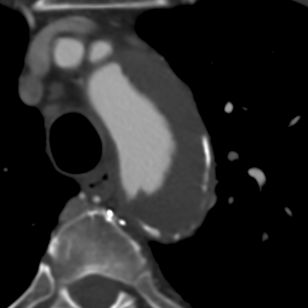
Transverse CT angiography image through the upper chest.
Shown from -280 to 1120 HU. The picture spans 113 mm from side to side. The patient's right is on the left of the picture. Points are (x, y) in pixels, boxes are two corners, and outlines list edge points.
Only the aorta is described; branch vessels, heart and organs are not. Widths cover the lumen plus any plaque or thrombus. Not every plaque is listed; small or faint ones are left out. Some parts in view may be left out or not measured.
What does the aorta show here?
Aortic arch: outline (94, 42) (110, 44) (118, 50) (142, 51) (164, 62) (178, 75) (195, 102) (211, 151) (215, 187) (196, 230) (179, 241) (154, 241) (128, 219) (122, 203) (121, 184) (106, 153) (108, 131) (89, 101) (88, 70) (81, 65) (61, 67) (57, 63) (57, 55) (62, 50)
- finding: non-enhancing wall thickening beside the lumen
- size: seen along its length, about 36 mm in width
- patent lumen: outline (107, 62) (120, 65) (129, 82) (149, 99) (169, 125) (174, 151) (162, 185) (152, 193) (141, 189) (134, 197) (128, 197) (119, 175) (117, 147) (89, 101) (89, 76), 40% of the cross-section
- wall thickening: outline (109, 139) (118, 155) (116, 170) (111, 167) (106, 152); outline (117, 50) (142, 51) (167, 64) (198, 110) (195, 131) (215, 187) (202, 217) (173, 227) (178, 241) (162, 242) (162, 230) (144, 235) (124, 211) (124, 196) (132, 200) (163, 185) (175, 141) (166, 117) (117, 61) (106, 59)
- wall calcification: (206, 150)